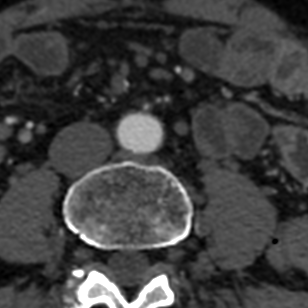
Axial CT angiogram image of the abdomen.
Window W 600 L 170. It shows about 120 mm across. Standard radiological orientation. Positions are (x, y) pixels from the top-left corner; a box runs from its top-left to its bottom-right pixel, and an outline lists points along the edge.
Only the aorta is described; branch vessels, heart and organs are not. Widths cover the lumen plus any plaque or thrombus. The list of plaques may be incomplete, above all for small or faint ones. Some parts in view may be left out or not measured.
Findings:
Abdominal aorta (120, 115)-(160, 150): no aneurysm, dissection or stenosis, 17 x 14 mm.
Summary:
No aneurysm, dissection or stenosis here.